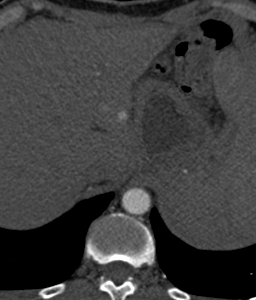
Transverse CT angiography image through the aorta.
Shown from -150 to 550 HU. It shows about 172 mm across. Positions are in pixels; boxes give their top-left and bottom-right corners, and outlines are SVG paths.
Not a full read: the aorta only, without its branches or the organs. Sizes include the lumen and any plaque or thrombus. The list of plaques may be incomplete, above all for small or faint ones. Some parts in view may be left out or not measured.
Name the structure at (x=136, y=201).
Contrast-filled lumen of the aorta.
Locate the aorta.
x1=122 y1=188 x2=149 y2=213.
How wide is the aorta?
Measuring 19 by 17 mm.
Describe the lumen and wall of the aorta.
Contrast-filled lumen: about 280 HU.
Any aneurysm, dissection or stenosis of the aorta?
No aneurysm, dissection or stenosis.